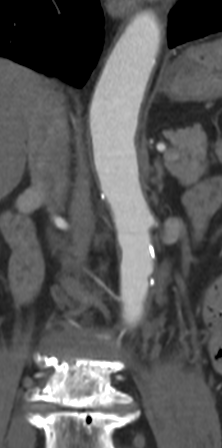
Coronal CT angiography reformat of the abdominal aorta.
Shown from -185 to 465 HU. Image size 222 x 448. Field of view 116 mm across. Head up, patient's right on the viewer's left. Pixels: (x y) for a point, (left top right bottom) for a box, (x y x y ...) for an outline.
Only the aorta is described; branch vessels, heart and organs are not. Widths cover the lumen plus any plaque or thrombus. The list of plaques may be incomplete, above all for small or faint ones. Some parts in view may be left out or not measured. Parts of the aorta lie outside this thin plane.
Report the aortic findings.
Aorta from the descending thoracic part to the abdominal part outline (143 11 153 13 164 29 159 37 158 63 138 108 133 137 138 182 156 222 152 233 156 271 150 303 135 325 127 327 118 299 118 233 100 196 87 139 89 109 106 53 125 22): no aneurysm, dissection or stenosis, greatest width here about 26 mm. Non-calcified wall material: outline (149 284 152 285 152 295 149 299 150 303 145 306 144 301). Wall calcification: (103 196); (151 250); (152 281).